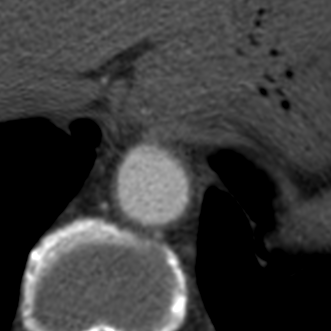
CT angiography of the aorta, axial slice.
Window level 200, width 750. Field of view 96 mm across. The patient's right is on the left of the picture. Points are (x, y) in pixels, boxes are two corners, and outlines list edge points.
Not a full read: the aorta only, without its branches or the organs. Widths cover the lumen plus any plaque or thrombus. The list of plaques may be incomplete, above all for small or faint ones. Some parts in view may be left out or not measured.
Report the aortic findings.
Aorta (110, 139)-(201, 230): single lumen, without aneurysm or stenosis, 28 x 27 mm. Patent lumen: outline (138, 146) (164, 151) (182, 169) (187, 200) (173, 219) (142, 223) (121, 206) (119, 170). Non-calcified wall material: (114, 170), on the right side; (188, 163), along the left wall.